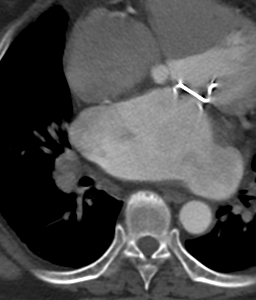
Axial CT angiography image of the chest.
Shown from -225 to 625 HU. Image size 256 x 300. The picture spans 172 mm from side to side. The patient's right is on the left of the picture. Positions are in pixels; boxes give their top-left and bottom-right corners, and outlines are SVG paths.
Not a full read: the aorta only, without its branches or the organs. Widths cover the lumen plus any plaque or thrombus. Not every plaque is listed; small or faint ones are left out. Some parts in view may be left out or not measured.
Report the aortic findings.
[{"segment": "descending thoracic aorta", "location": "x1=180 y1=201 x2=212 y2=233", "finding": "no aneurysm, dissection or stenosis", "size": "measuring 24 by 21 mm"}]